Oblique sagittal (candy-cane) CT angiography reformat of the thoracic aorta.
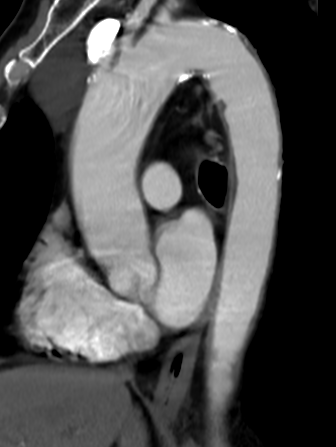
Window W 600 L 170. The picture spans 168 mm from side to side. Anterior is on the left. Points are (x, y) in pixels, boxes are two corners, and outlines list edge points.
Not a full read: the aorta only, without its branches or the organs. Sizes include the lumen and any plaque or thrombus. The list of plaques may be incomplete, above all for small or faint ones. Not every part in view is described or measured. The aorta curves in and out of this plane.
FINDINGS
Aorta from the ascending part to the descending thoracic part (67, 17)-(282, 411): single lumen, without dissection or stenosis; this cut does not show the true width, greatest width here about 34 mm. Non-calcified wall material: (220, 106); (233, 368); (278, 198). Calcified plaque: (183, 77); (229, 28); (278, 175).
Summary:
No dissection or stenosis here. Atherosclerosis, with calcified and non-calcified wall material.